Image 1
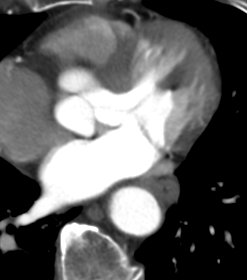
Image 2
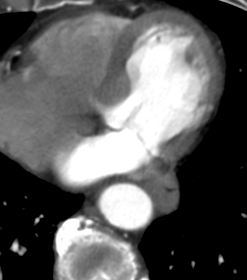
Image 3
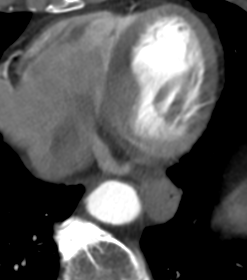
Consecutive axial CT angiography images running from head to feet.
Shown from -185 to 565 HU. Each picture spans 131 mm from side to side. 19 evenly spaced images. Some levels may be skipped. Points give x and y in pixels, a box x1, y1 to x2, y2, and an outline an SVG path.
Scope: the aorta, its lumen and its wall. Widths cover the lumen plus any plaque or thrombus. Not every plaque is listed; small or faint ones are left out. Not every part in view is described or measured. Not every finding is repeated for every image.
Image 3. Aorta outline M108 180L125 183L134 189L139 200L140 210L130 221L122 224L104 222L87 210V197Z: not aneurysmal, dissected or narrowed, 28 x 23 mm.
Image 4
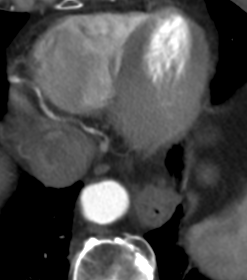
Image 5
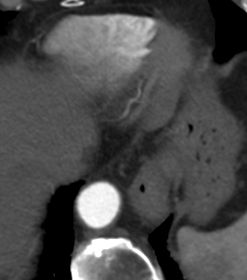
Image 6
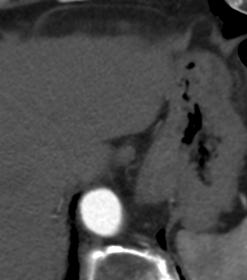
Image 6. Aorta outline M100 188L108 189L117 198L120 205V222L117 229L110 235L97 234L82 220L81 202L83 197L88 192Z: no aneurysm, dissection or stenosis, 26 x 21 mm.
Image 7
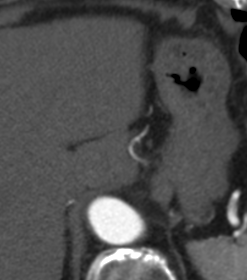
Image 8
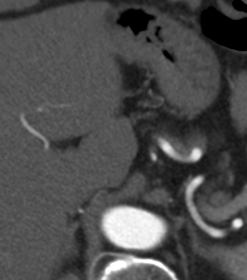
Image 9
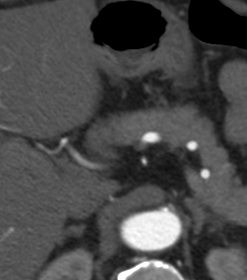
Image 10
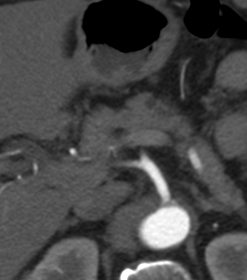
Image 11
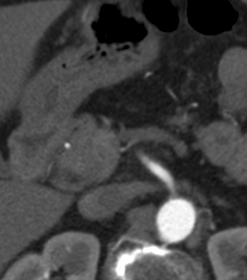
Image 8. Aorta outline M115 207H133L150 212L163 221L164 233L149 248H125L115 244L102 229L103 215Z: single lumen, without aneurysm or stenosis, about 22 mm wide, cut at a slant.
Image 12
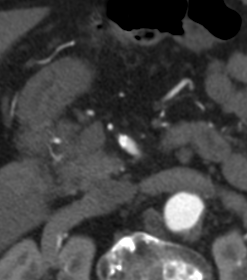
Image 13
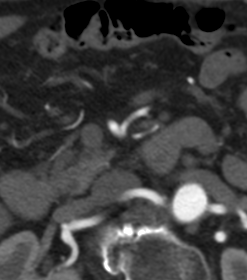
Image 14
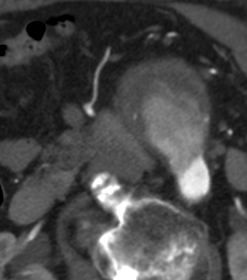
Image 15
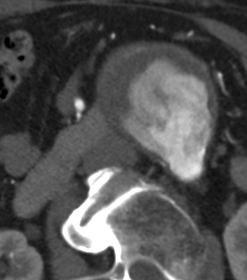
Image 14. Abdominal aorta outline M164 59L178 60L192 68L204 81L209 97L210 125L201 145L202 158L209 171V189L196 200H190L180 192L175 173L160 160L156 152L144 147L134 137L122 120L118 109V89L124 78L139 65Z: aneurysmal, short axis about 46 mm (oblique cut). Lumen: (x=190, y=169), along the posterior wall. Non-calcified plaque or thrombus: (x=174, y=82), along the anterior wall.
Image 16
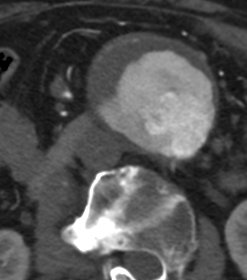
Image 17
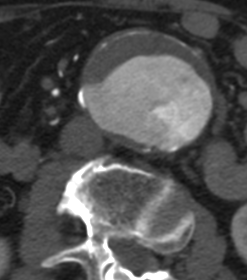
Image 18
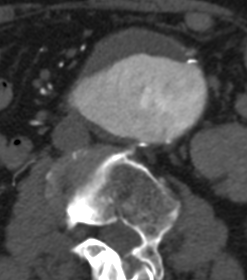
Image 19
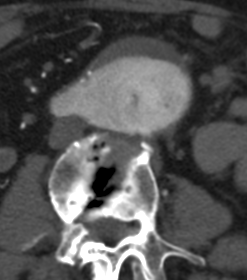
Image 18. Abdominal aorta outline M125 27H149L176 40L190 53L205 82V97L200 113L188 128L169 142L152 145L117 143L98 131L73 104V92L78 85V74L87 53L104 36Z: aneurysmal, about 66 mm across. Lumen: (x=147, y=97). Non-calcified plaque or thrombus: (x=124, y=45), on the anterior side; (x=128, y=141), on the right posterior side. Calcified plaque: (x=142, y=144), along the posterior wall; (x=190, y=61), on the left anterior side.
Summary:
Aneurysm of the abdominal aorta, seen from images 14 to 19, widest on image 17 (short axis about 65 mm). Calcified plaque and non-calcified plaque or thrombus.